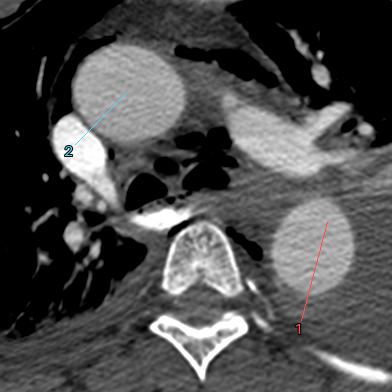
Transverse CT angiogram image through the chest.
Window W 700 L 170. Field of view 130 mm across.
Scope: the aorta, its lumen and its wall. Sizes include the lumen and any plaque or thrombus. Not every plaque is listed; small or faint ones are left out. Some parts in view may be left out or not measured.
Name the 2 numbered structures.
1. Patent lumen of the descending aorta.
2. Patent lumen of the ascending aorta.
No aneurysm, dissection or stenosis here.